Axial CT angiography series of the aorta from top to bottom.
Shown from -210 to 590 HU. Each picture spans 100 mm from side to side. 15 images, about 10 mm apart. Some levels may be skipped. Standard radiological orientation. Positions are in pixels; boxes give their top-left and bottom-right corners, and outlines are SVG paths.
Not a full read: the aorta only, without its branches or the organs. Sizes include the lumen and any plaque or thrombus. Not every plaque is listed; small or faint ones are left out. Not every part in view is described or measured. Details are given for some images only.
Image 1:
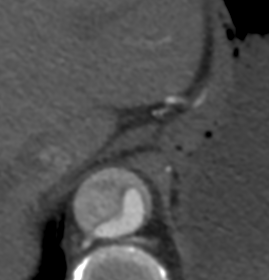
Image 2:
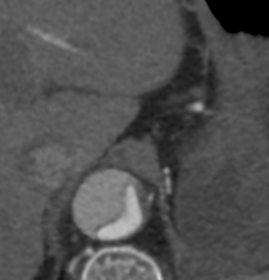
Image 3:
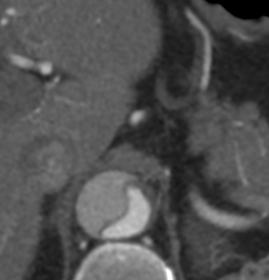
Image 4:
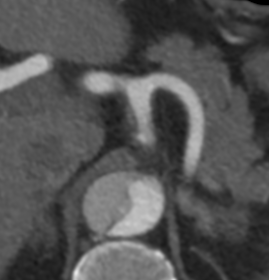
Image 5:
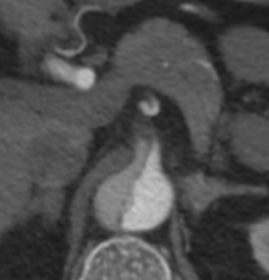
Image 2. Aorta x1=76 y1=172 x2=147 y2=239: dissection, with two lumens, measuring 27 by 25 mm. True lumen: (x=128, y=222), on the left posterior side. False lumen: (x=106, y=201), along the right anterior wall, about 200 HU. Non-calcified plaque or thrombus: (x=142, y=199), on the left side.
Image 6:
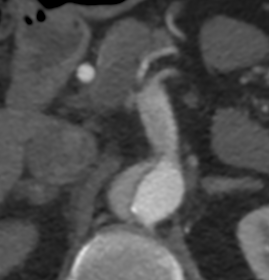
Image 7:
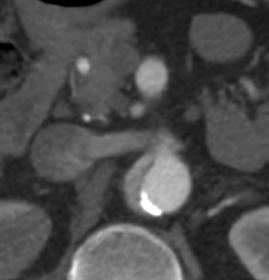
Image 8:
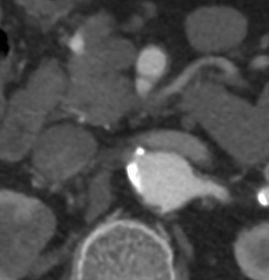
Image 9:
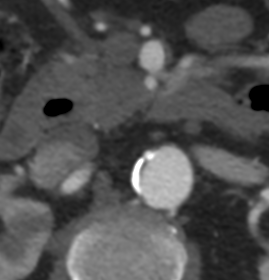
Image 7. Abdominal aorta x1=128 y1=152 x2=188 y2=216: dissection, 24 x 22 mm. True lumen: (x=167, y=183), on the left side. False lumen: (x=131, y=189), on the right side; (x=136, y=172), on the right anterior side. Calcified plaque: (x=147, y=206), along the posterior wall.
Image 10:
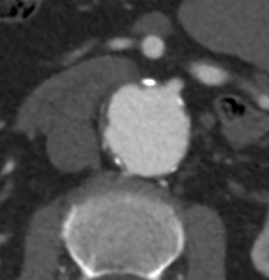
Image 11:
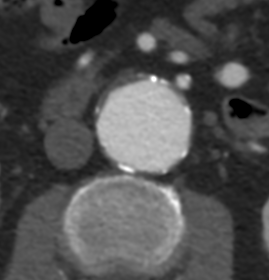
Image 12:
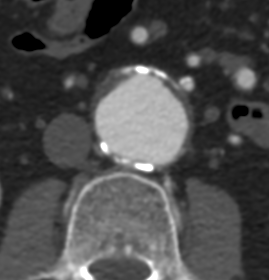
Image 10. Abdominal aorta x1=99 y1=80 x2=188 y2=174: aneurysmal dilatation, about 35 mm across. Non-calcified plaque or thrombus: (x=103, y=121), on the right side. Calcified plaque: (x=150, y=82), on the anterior side.
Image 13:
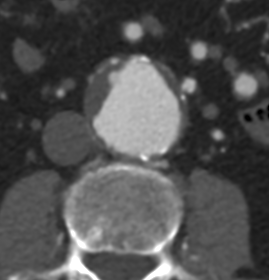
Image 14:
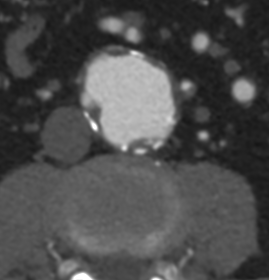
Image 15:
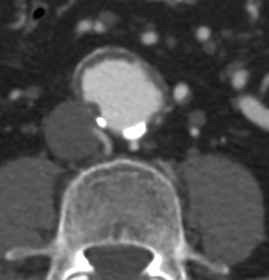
Image 13. Abdominal aorta x1=85 y1=54 x2=187 y2=158: aneurysmal dilatation, measuring 40 by 37 mm. Lumen: (x=140, y=115). Non-calcified plaque or thrombus: (x=98, y=89), along the right anterior wall; (x=168, y=78), along the left anterior wall. Calcified plaque: (x=144, y=157), on the posterior side.
Conclusion:
Aneurysm of the abdominal aorta, seen from images 10 to 15, widest on image 14 (short axis about 38 mm). Dissection of the aorta, seen from images 1 to 7, widest on image 2 (short axis about 25 mm). Calcified and non-calcified wall material.